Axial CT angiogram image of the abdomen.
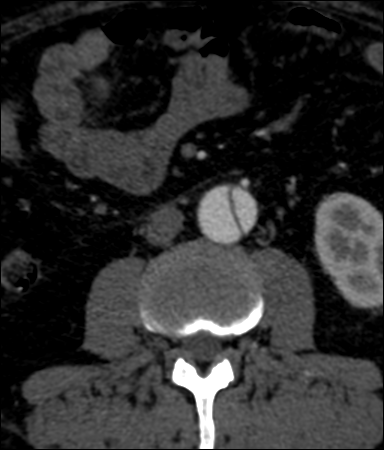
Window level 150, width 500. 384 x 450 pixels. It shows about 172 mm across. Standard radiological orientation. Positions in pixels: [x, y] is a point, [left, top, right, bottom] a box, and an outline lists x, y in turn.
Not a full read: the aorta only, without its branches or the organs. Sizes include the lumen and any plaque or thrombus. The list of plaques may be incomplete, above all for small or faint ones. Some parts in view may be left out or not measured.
FINDINGS
Abdominal aorta [200, 186, 255, 242]: dissection, with two lumens, diameter about 26 mm. True lumen: outline [234, 188, 245, 191, 254, 200, 254, 222, 247, 231, 242, 229, 234, 210], along the left wall. False lumen: [217, 219], on the right side, near 220 HU.
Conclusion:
Dissection of the abdominal aorta.